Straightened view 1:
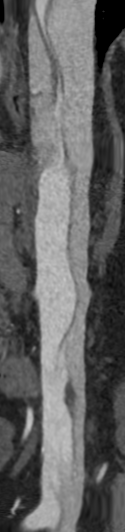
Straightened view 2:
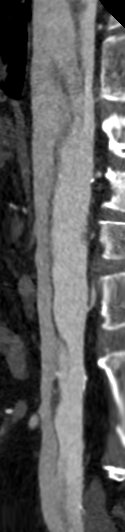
CT angiography: the aorta straightened along its center line, two perpendicular views.
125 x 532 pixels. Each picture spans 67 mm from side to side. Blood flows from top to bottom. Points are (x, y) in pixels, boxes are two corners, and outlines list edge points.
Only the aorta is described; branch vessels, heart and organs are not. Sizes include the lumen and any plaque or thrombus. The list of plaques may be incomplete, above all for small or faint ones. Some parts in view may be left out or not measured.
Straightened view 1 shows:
Aorta from the descending thoracic part to the abdominal part (28, 0)-(95, 531): dissection, with two lumens, greatest width here about 33 mm. True lumen: outline (59, 110) (63, 157) (67, 164) (72, 161) (66, 249) (77, 298) (58, 346) (69, 372) (62, 398) (72, 422) (73, 460) (66, 464) (74, 469) (68, 480) (71, 506) (47, 525) (34, 513) (42, 500) (44, 461) (34, 226) (38, 181) (58, 141) (54, 117). False lumen: (46, 122); (72, 30). Non-calcified plaque or thrombus: outline (33, 159) (37, 160) (34, 165) (38, 166) (34, 176) (30, 172); outline (54, 57) (57, 58) (60, 66) (58, 68) (61, 71) (56, 88) (53, 87) (50, 73) (52, 71) (50, 62); (67, 158).
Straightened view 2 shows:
Aorta from the descending thoracic part to the abdominal part (32, 0)-(96, 531): dissection, greatest width here about 32 mm. True lumen: (68, 228). False lumen: (47, 461); (54, 32). Non-calcified plaque or thrombus: (63, 85). Wall calcification: (84, 378); (92, 180).
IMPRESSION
Dissection of the descending thoracic aorta and abdominal aorta. Aortic wall calcification.